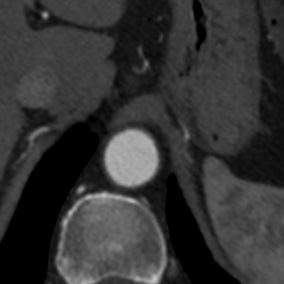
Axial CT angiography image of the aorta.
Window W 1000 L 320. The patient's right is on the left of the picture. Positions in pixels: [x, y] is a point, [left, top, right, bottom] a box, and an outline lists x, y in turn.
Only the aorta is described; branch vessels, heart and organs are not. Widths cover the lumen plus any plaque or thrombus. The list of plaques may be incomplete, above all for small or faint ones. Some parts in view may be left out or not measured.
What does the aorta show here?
Aorta [107, 131, 154, 183]: single lumen, without aneurysm or stenosis. Patent lumen: near 480 HU.